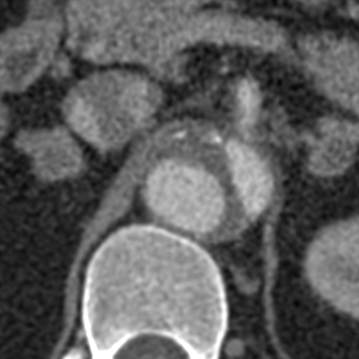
CT angiogram of the abdomen, axial slice.
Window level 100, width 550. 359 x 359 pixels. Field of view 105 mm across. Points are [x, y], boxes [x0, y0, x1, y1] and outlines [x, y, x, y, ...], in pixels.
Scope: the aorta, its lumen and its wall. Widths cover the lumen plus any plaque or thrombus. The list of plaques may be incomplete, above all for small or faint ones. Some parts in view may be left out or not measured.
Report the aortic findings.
[{"segment": "abdominal aorta", "location": "[147, 128, 268, 240]", "finding": "aneurysm with dissection", "size": "about 34 mm across", "true lumen": "outline [228, 142, 252, 151, 268, 174, 268, 196, 259, 212, 246, 211, 232, 181], along the left wall, about 210 HU", "false lumen": "outline [166, 160, 201, 169, 215, 179, 211, 187, 222, 197, 222, 212, 218, 223, 203, 233, 176, 226, 150, 205, 147, 180], on the right posterior side, near 190 HU", "non-calcified wall material": "outline [189, 128, 204, 128, 204, 138, 212, 144, 225, 141, 231, 181, 247, 213, 236, 230, 214, 240, 194, 240, 183, 231, 192, 229, 203, 234, 219, 223, 223, 197, 216, 179, 201, 168, 176, 164, 171, 159, 150, 168, 157, 149, 167, 139, 178, 139], near 40 HU"}]